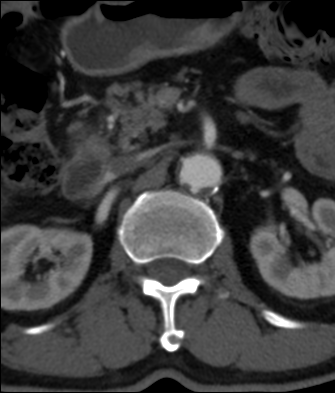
Transverse CT angiography image through the abdomen.
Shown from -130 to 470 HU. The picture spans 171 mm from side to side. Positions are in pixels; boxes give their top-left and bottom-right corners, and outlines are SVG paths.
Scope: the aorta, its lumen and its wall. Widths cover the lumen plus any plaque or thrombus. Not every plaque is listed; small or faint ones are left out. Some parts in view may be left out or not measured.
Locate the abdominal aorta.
Outline M192 151L214 152L224 162L226 177L214 193L189 192L178 181V163L183 156Z.
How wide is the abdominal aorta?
About 24 mm across.
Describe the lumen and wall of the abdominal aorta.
Lumen: outline M196 155L213 159L219 166L220 175L217 185L202 186L194 193L190 184L181 181V170L183 160Z, about 260 HU. Non-calcified wall material: (x=192, y=154), on the right anterior side; (x=205, y=190), on the posterior side; outline M201 151L214 152L224 162L226 177L222 183L219 182L221 175L219 164L210 156L200 154Z, on the left anterior side. Wall calcification: (x=215, y=189), on the left posterior side.
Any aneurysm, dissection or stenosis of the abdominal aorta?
Not aneurysmal, dissected or narrowed.